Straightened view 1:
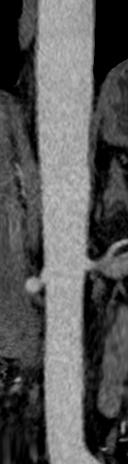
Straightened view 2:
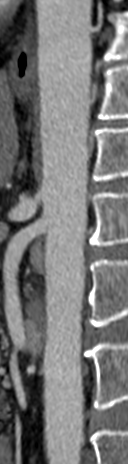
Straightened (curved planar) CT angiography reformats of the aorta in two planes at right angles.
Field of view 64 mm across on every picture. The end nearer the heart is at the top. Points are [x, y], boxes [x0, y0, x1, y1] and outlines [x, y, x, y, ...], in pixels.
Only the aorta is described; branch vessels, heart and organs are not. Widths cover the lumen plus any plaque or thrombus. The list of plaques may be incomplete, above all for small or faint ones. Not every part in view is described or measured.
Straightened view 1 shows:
Aorta from the descending thoracic part to the abdominal part: outline [40, 0, 92, 1, 90, 76, 93, 81, 85, 153, 88, 199, 78, 323, 82, 386, 79, 431, 84, 451, 98, 463, 52, 463, 49, 449, 45, 361, 48, 290, 42, 275, 46, 269, 47, 251, 37, 99, 40, 90, 37, 69]
- finding: not aneurysmal, dissected or narrowed
- size: up to about 28 mm wide on this picture
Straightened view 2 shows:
Aorta from the descending thoracic part to the abdominal part: outline [37, 0, 90, 0, 86, 215, 81, 245, 82, 296, 77, 341, 82, 421, 77, 463, 50, 463, 46, 430, 44, 370, 49, 317, 45, 258, 48, 235, 39, 227, 45, 211, 39, 195, 43, 181, 43, 142]
- finding: single lumen, without aneurysm or stenosis
- size: up to about 26 mm wide on this picture
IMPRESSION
No aneurysm, dissection or stenosis here.